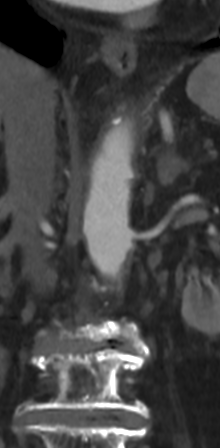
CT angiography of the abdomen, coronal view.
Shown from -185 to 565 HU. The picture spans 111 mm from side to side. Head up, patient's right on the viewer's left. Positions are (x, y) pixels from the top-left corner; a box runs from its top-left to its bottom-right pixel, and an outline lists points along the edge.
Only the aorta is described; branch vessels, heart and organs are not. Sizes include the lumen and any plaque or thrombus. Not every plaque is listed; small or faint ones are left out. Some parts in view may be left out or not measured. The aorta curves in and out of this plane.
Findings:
Abdominal aorta (84, 129)-(134, 274): not aneurysmal, dissected or narrowed, cut off-center by this plane. Non-calcified wall material: outline (123, 261) (127, 267) (123, 274) (117, 274) (116, 271).
Conclusion:
No aneurysm, dissection or stenosis here. Atherosclerosis, with non-calcified plaque or thrombus.